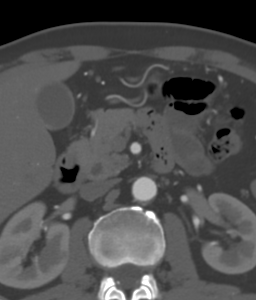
CT angiogram of the abdomen, axial slice.
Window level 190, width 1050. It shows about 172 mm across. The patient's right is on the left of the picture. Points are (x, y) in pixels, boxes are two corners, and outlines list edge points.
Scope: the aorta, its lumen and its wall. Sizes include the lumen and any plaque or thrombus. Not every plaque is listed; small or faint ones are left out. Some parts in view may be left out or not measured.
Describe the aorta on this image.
Abdominal aorta: (132, 177)-(156, 200)
- finding: no aneurysm, dissection or stenosis
- size: 17 x 16 mm